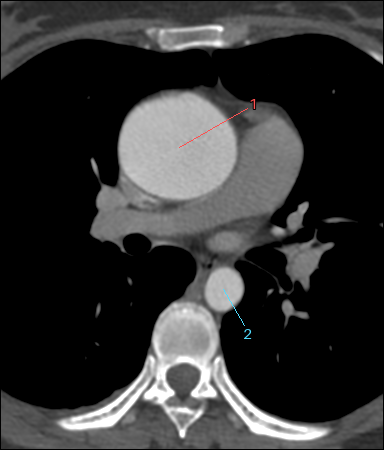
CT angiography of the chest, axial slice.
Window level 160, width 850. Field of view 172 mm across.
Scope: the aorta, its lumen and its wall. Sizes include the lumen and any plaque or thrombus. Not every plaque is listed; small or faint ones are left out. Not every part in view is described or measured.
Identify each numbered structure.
1. Lumen of the proximal ascending aorta.
2. Lumen of the descending aorta.
Aneurysm of the proximal ascending aorta.